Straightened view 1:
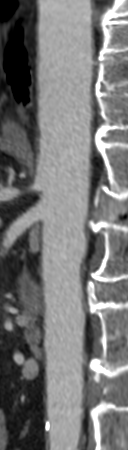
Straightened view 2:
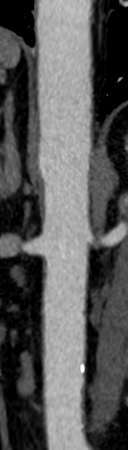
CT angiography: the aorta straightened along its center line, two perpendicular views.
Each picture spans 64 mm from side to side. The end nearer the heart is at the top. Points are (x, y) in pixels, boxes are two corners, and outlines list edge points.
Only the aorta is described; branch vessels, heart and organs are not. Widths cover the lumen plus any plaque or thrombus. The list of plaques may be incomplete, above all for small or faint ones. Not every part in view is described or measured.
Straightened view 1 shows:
Aorta from the descending thoracic part to the abdominal part (35, 0)-(92, 449): not aneurysmal, dissected or narrowed, up to about 26 mm wide on this picture. Non-calcified plaque or thrombus: (37, 147); (47, 438); (82, 267). Wall calcification: (47, 426).
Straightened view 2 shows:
Aorta from the descending thoracic part to the abdominal part (31, 0)-(94, 449): no aneurysm, dissection or stenosis, up to about 26 mm wide on this picture. Non-calcified plaque or thrombus: (36, 136); (40, 188). Wall calcification: (82, 368).
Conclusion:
No aneurysm, dissection or stenosis here. Atherosclerosis, with calcified and non-calcified wall material.